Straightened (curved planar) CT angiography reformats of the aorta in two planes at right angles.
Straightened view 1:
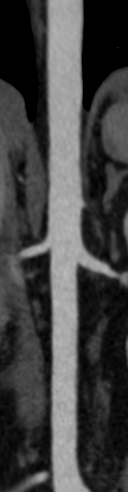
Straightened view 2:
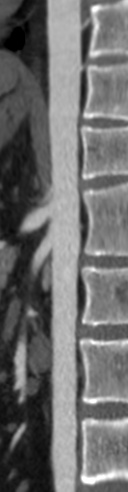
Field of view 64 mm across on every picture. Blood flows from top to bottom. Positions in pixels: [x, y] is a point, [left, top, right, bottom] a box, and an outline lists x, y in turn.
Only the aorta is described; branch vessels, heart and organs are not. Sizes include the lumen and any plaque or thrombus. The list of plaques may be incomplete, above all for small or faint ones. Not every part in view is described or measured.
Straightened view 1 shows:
Aorta from the descending thoracic part to the abdominal part [45, 0, 88, 491]: normal, greatest width here about 16 mm.
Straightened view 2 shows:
Aorta from the descending thoracic part to the abdominal part [43, 0, 80, 491]: unremarkable, up to about 16 mm wide on this picture.
Impression:
Normal aorta here.